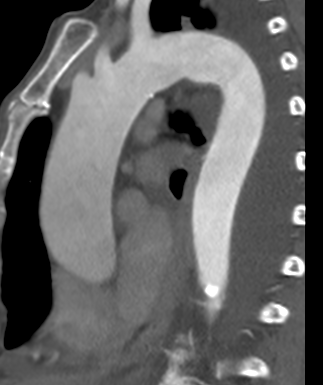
CT angiography, oblique sagittal view along the aortic arch.
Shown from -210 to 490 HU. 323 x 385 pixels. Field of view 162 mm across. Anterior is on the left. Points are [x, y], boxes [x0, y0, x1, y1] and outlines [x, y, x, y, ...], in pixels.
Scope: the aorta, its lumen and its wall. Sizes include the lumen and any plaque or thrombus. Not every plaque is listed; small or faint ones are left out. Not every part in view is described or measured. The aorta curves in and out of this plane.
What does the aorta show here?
Aorta from the ascending part to the descending thoracic part [41, 31, 265, 308]: single lumen, without aneurysm or stenosis, greatest width here about 34 mm. Calcified plaque: [150, 95]; [209, 290].